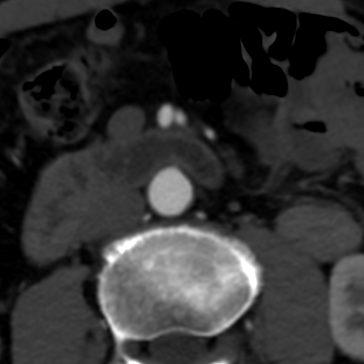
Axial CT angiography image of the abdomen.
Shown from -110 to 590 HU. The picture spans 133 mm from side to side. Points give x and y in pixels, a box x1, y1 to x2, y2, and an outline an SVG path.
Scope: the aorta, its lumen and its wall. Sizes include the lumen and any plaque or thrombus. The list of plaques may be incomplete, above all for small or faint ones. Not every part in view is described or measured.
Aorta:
Abdominal aorta x1=152 y1=170 x2=189 y2=213: not aneurysmal, dissected or narrowed, 16 x 14 mm. Lumen: about 340 HU.
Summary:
No aneurysm, dissection or stenosis here.